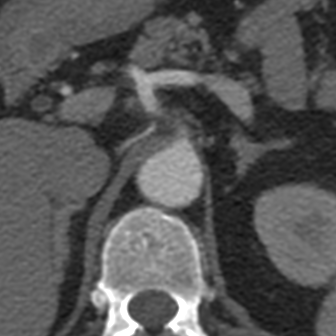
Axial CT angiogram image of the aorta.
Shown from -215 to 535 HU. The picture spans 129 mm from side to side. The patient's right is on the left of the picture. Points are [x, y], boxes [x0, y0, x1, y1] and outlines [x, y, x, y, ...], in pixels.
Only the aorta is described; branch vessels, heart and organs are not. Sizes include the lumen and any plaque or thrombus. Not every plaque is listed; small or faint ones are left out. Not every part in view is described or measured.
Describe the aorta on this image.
Aorta [139, 140, 200, 205]: no aneurysm, dissection or stenosis, about 24 mm across. Lumen: near 260 HU.